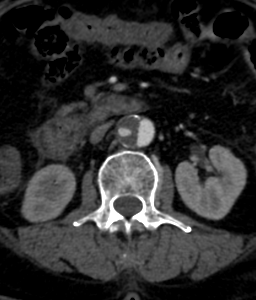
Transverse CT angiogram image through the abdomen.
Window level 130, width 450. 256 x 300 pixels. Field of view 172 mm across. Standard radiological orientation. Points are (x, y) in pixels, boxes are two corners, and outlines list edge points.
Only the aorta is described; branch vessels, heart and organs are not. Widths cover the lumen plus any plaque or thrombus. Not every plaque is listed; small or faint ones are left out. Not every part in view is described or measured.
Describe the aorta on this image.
Abdominal aorta outline (131, 114) (137, 114) (141, 118) (147, 119) (152, 124) (153, 135) (145, 145) (124, 144) (116, 135) (116, 125) (118, 121) (122, 117): dissection, with two lumens, 26 x 21 mm. True lumen: (145, 132), along the left wall, about 220 HU. False lumen: outline (120, 128) (128, 129) (130, 133) (120, 135) (118, 133), on the right side, about 180 HU. Non-calcified wall material: outline (126, 115) (131, 115) (136, 118) (139, 123) (135, 145) (124, 144) (117, 137) (118, 134) (120, 136) (126, 136) (131, 133) (128, 128) (120, 127) (116, 129) (118, 121), on the right side.